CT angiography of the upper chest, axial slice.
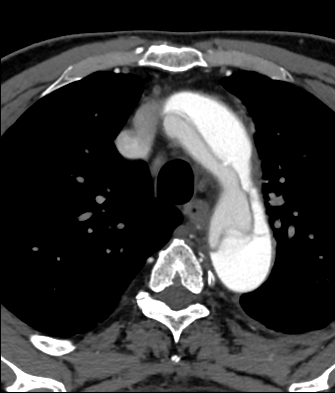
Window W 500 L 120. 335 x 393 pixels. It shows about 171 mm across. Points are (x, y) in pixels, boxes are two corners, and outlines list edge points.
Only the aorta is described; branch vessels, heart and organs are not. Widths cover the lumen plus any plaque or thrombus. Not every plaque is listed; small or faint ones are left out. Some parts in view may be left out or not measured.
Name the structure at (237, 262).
False lumen of the aortic arch.
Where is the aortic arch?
Outline (181, 92) (198, 93) (221, 103) (240, 121) (251, 143) (249, 177) (261, 203) (271, 246) (268, 272) (254, 289) (247, 291) (230, 289) (217, 275) (212, 265) (210, 226) (212, 215) (223, 193) (223, 185) (219, 178) (173, 135) (172, 118) (162, 111) (166, 100) (173, 94).
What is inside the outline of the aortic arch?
True lumen: (232, 217), about 260 HU. False lumen: (237, 262), about 360 HU.
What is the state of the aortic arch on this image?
Dissection.
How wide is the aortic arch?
Cut lengthwise, about 31 mm wide.